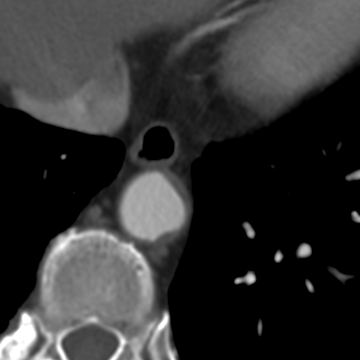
Axial CT angiography image of the chest.
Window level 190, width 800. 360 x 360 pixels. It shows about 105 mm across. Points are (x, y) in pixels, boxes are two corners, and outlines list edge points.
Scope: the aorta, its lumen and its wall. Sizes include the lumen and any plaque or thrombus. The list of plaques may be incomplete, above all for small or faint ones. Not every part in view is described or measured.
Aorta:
Descending thoracic aorta (121, 171)-(191, 246): single lumen, without aneurysm or stenosis, diameter about 22 mm. Contrast-filled lumen: (150, 207). Non-calcified wall material: outline (171, 231) (178, 235) (165, 246) (145, 244) (146, 240) (156, 240), on the posterior side; outline (164, 171) (174, 173) (182, 181) (191, 201) (189, 215), on the left anterior side.
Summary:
No aneurysm, dissection or stenosis here. Atherosclerosis, with non-calcified plaque or thrombus.